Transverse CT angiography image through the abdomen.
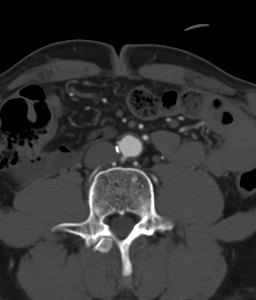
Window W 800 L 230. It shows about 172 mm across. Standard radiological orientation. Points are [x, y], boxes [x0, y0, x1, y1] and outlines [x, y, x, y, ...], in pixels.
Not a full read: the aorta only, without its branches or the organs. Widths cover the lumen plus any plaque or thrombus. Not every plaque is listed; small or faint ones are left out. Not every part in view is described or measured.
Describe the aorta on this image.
Abdominal aorta [115, 134, 141, 156]: no aneurysm, dissection or stenosis, 19 x 15 mm. Wall calcification: [117, 149], along the right wall.